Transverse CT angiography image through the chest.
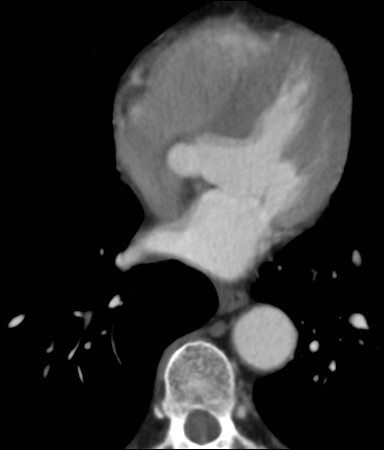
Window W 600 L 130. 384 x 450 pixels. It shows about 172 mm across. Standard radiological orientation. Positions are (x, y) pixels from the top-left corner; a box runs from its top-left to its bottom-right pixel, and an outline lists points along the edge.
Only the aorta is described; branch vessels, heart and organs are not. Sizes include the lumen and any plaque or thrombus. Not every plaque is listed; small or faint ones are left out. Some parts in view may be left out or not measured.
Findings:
Descending thoracic aorta outline (262, 308) (278, 311) (290, 324) (293, 333) (288, 353) (281, 362) (271, 366) (258, 366) (249, 362) (240, 353) (236, 343) (237, 324) (255, 309): no aneurysm, dissection or stenosis, diameter about 26 mm.
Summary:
No aneurysm, dissection or stenosis here.